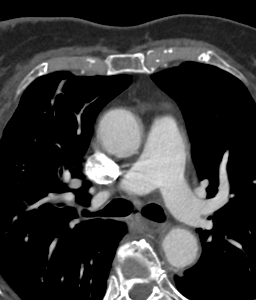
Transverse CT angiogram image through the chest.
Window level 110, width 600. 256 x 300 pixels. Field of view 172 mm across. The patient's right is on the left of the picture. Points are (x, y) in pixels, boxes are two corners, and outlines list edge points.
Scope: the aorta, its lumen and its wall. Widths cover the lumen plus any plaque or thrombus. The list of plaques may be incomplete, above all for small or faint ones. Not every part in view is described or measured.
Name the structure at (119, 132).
Patent lumen of the ascending aorta.
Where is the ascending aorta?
(97, 109)-(141, 157).
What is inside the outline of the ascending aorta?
Patent lumen: about 240 HU.
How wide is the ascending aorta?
Diameter about 32 mm.
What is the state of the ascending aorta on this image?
Single lumen, without aneurysm or stenosis.
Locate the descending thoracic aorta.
(162, 228)-(200, 268).
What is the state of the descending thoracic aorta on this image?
Not aneurysmal, dissected or narrowed.
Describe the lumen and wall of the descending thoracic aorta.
Patent lumen: near 240 HU.
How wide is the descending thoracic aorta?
Diameter about 27 mm.